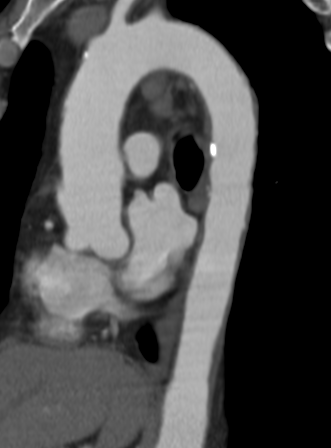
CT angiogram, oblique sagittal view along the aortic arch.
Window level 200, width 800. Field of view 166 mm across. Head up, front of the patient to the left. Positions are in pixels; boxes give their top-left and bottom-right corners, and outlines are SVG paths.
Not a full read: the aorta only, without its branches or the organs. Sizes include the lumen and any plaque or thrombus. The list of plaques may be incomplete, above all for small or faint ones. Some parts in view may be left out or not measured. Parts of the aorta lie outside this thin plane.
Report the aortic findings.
Aorta from the ascending part to the descending thoracic part outline M151 12L213 39L256 104L246 229L201 447H156L209 204L211 132L205 125L211 114L193 79L175 68H154L128 93L118 123L119 225L67 249L68 225L57 196L64 101L83 50L112 24L121 19L134 24Z: no aneurysm, dissection or stenosis, greatest width here about 31 mm. Non-calcified plaque or thrombus: (x=208, y=124); outline M219 332L222 333L219 368L214 376L211 392L213 396L209 398L208 376L212 351Z. Wall calcification: (x=86, y=55); (x=213, y=149).